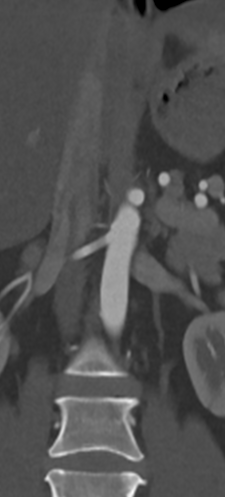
CT angiogram of the abdomen, coronal view.
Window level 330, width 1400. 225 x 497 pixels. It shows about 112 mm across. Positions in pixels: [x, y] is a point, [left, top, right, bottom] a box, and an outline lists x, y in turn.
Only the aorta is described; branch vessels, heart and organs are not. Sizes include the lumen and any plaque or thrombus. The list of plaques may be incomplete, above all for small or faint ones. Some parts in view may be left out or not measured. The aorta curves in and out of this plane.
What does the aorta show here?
Abdominal aorta [102, 206, 138, 327]: unremarkable, only partly in this plane.